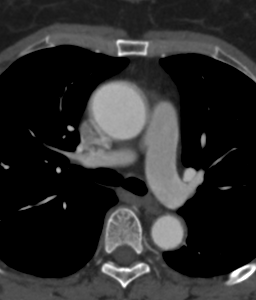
Transverse CT angiography image through the chest.
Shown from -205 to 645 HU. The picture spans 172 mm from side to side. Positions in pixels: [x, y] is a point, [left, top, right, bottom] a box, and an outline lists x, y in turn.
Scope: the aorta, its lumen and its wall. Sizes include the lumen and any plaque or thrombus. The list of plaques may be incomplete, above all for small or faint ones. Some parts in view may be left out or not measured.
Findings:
Ascending aorta [91, 82, 145, 138]: borderline in width, below aneurysm size; no dissection or stenosis, 39 x 37 mm.
Descending thoracic aorta [152, 216, 182, 248]: not aneurysmal, dissected or narrowed, measuring 22 by 21 mm.
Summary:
Borderline calibre of the ascending aorta.